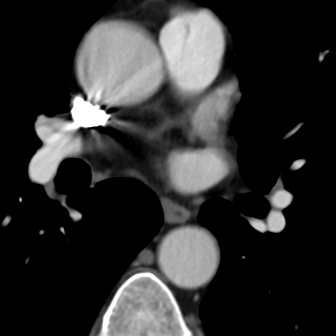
Transverse CT angiogram image through the chest.
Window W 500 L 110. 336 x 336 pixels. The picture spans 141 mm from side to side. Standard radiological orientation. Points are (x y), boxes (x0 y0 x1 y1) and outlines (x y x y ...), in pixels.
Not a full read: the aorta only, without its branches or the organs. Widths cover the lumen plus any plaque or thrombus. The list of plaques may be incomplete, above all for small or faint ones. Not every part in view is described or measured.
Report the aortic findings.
Ascending aorta: (79 26 161 102)
- finding: not aneurysmal, dissected or narrowed
- size: diameter about 34 mm
- patent lumen: near 210 HU
Descending aorta: (160 230 215 285)
- finding: not aneurysmal, dissected or narrowed
- size: measuring 24 by 23 mm